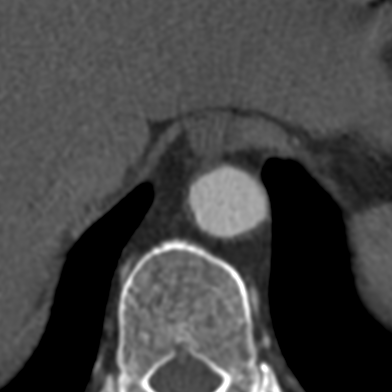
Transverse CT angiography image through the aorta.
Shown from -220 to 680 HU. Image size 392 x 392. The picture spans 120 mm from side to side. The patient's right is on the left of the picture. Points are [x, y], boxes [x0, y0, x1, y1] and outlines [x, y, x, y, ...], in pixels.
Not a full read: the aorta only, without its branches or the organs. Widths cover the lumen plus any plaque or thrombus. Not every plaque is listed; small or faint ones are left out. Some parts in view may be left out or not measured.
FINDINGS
Aorta [190, 167, 266, 236]: single lumen, without aneurysm or stenosis, measuring 24 by 21 mm.
Conclusion:
No aneurysm, dissection or stenosis here.